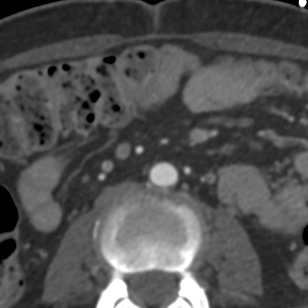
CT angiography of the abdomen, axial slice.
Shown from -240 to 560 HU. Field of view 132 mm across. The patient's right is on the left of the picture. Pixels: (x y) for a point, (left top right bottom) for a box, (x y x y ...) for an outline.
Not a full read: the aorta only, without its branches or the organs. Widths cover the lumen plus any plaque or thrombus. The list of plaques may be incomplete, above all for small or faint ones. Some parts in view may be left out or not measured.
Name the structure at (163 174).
Patent lumen of the abdominal aorta.
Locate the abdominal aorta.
(151 163 175 185).
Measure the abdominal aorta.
11 x 10 mm.
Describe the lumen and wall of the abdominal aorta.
Patent lumen: near 350 HU.
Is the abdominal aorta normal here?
Normal.